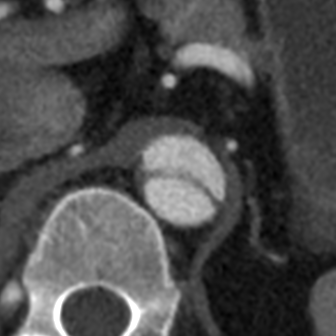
CT angiography of the aorta, axial slice.
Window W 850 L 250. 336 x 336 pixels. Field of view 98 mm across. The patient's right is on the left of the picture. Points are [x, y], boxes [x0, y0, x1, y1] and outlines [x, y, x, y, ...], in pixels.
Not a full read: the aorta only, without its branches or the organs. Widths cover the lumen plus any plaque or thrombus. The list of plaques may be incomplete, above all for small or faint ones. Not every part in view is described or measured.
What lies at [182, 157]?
False lumen of the aorta.
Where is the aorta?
[142, 135, 224, 225].
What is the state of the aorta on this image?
Dissected, with a true and a false lumen.
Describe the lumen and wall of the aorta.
True lumen: outline [161, 174, 196, 185, 210, 197, 215, 213, 196, 225, 181, 225, 161, 216, 144, 192, 147, 178], on the posterior side, about 420 HU. False lumen: [182, 157], along the anterior wall, near 400 HU.
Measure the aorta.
28 x 23 mm.